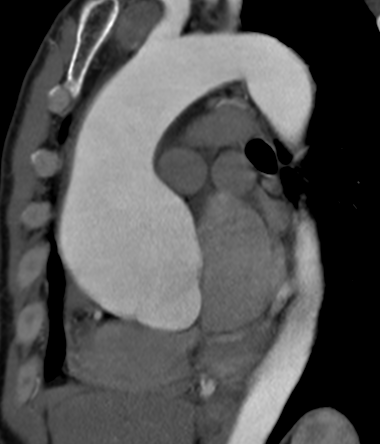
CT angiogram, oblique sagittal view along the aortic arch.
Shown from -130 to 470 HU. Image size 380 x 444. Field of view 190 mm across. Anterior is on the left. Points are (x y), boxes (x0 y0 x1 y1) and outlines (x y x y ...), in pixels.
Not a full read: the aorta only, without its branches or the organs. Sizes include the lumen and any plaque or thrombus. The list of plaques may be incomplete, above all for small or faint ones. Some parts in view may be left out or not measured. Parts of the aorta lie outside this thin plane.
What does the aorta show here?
Ascending aorta (60 39 201 276): aneurysmal, only partly in this plane.
Aorta from the arch to the descending thoracic part outline (180 19 185 20 179 32 183 37 229 29 235 34 264 34 300 59 316 90 302 140 299 137 299 153 297 144 293 149 281 138 242 79 211 88 172 116 147 37 156 24): no dissection or stenosis seen; the true width is hard to judge on this cut, only partly in this plane.
Aorta from the descending thoracic part to the diaphragm outline (301 212 310 220 311 226 313 223 318 242 318 270 321 272 321 297 313 319 310 350 298 381 264 442 227 443 247 396 252 374 277 342 291 310 298 305 295 247): no aneurysm, dissection or stenosis, cut off-center by this plane.